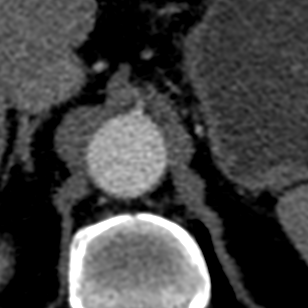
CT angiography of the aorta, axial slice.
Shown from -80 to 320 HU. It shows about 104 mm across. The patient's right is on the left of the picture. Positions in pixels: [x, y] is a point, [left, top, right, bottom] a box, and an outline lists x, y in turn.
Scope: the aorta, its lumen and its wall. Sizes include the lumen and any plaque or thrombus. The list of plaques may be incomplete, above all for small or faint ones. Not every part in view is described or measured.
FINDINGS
Aorta [87, 112, 166, 197]: not aneurysmal, dissected or narrowed, measuring 28 by 26 mm.
IMPRESSION
No aneurysm, dissection or stenosis here.